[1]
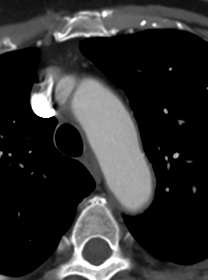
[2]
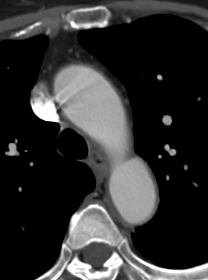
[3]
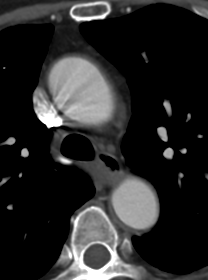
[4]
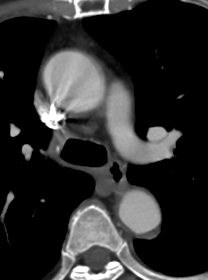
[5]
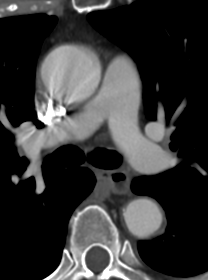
Consecutive axial CT angiography images running from head to feet.
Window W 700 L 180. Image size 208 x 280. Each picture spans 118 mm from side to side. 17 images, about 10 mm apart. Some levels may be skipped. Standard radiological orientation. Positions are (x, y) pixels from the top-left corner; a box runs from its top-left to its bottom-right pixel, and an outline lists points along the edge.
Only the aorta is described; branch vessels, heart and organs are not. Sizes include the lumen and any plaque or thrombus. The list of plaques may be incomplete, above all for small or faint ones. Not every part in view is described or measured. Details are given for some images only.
Image 4. Ascending aorta outline (60, 52) (78, 52) (92, 58) (97, 63) (103, 78) (104, 92) (103, 97) (94, 107) (81, 111) (67, 110) (51, 98) (45, 85) (44, 70) (47, 63): slightly wide (borderline), with no dissection or stenosis, diameter about 35 mm. Descending thoracic aorta outline (131, 187) (142, 188) (154, 197) (161, 214) (161, 220) (154, 233) (135, 235) (128, 232) (119, 222) (117, 202) (124, 191): single lumen, without aneurysm or stenosis, 29 x 24 mm. Patent lumen: (139, 212). Non-calcified wall material: (150, 232), on the left posterior side.
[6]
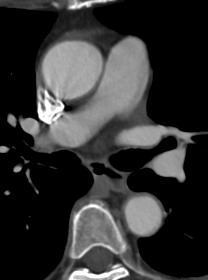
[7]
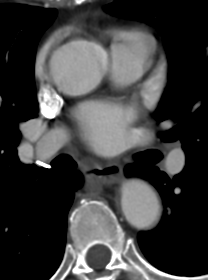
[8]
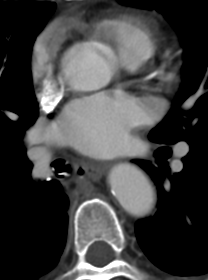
Image 8. Descending thoracic aorta outline (118, 164) (131, 165) (145, 177) (150, 185) (153, 201) (144, 213) (134, 214) (129, 212) (111, 193) (110, 172): single lumen, without aneurysm or stenosis, about 21 mm wide, cut at a slant. Calcified plaque: (113, 192), on the right side.
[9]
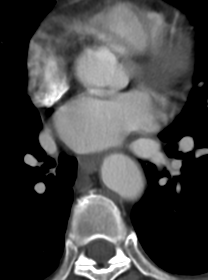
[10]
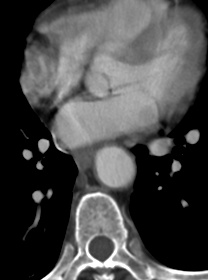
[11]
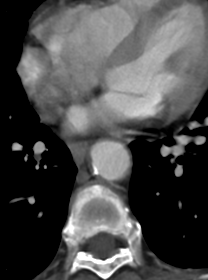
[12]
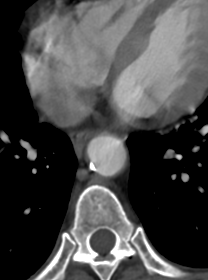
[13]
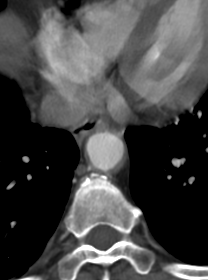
Image 11. Descending thoracic aorta outline (105, 141) (120, 143) (129, 155) (129, 169) (116, 182) (99, 181) (90, 172) (89, 155) (92, 147): single lumen, without aneurysm or stenosis, about 24 mm across. Non-calcified wall material: (101, 179), on the posterior side. Calcified plaque: (96, 171), on the right posterior side.
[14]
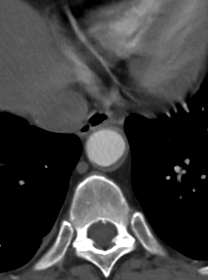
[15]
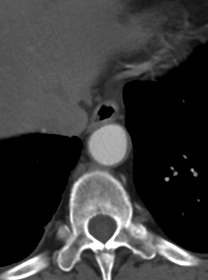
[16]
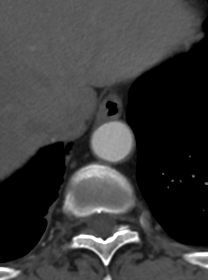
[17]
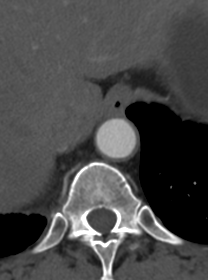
Image 14. Descending thoracic aorta outline (102, 129) (115, 131) (123, 139) (124, 159) (114, 169) (97, 168) (90, 161) (87, 154) (87, 141) (94, 132): single lumen, without aneurysm or stenosis, diameter about 23 mm. Non-calcified wall material: (115, 165), along the left posterior wall.
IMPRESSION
Borderline calibre of the ascending aorta, seen on image 4. No dissection or stenosis on these images. Atherosclerosis, with calcified plaque and non-calcified plaque or thrombus.